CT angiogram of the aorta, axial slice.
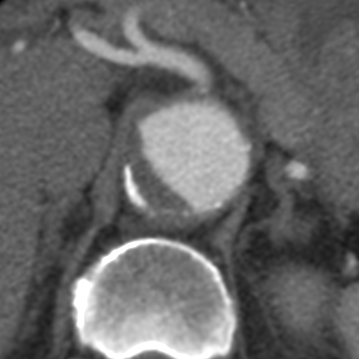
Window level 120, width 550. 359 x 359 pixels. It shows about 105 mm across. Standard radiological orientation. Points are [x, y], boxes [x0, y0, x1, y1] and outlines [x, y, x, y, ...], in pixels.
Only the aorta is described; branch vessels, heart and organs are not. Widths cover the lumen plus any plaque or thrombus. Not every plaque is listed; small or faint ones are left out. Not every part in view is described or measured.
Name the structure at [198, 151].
Lumen of the aorta.
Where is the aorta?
[125, 103, 248, 226].
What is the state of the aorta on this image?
Aneurysmal dilatation.
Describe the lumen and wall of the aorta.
Lumen: outline [183, 103, 206, 103, 223, 110, 248, 144, 244, 179, 223, 203, 215, 203, 211, 210, 195, 210, 157, 175, 153, 163, 143, 154, 139, 124, 155, 112], on the left anterior side, near 240 HU. Non-calcified plaque or thrombus: outline [135, 128, 142, 137, 142, 154, 152, 163, 156, 175, 193, 211, 202, 211, 202, 217, 194, 220, 188, 212, 185, 224, 167, 224, 156, 210, 150, 209, 125, 166, 127, 138], on the right posterior side, about 40 HU. Wall calcification: [132, 192], along the right posterior wall.
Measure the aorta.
39 x 34 mm.